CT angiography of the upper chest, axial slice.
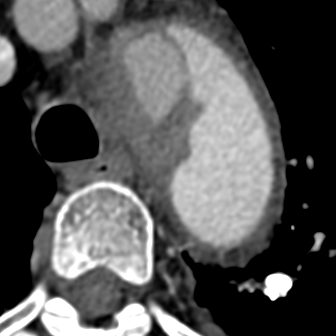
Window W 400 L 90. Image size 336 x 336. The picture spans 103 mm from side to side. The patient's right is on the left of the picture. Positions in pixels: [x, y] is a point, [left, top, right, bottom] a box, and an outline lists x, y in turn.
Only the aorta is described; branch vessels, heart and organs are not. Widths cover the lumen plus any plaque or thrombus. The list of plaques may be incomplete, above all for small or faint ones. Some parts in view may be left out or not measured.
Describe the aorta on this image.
Aortic arch outline [169, 26, 202, 34, 231, 61, 266, 125, 272, 181, 259, 220, 232, 245, 211, 245, 195, 236, 171, 199, 173, 172, 190, 153, 188, 126, 199, 114, 197, 105, 182, 97, 163, 116, 151, 116, 136, 96, 125, 64, 132, 41]: dissection, with two lumens, cut lengthwise, about 28 mm wide. True lumen: [156, 70]. False lumen: [224, 178], near 190 HU.